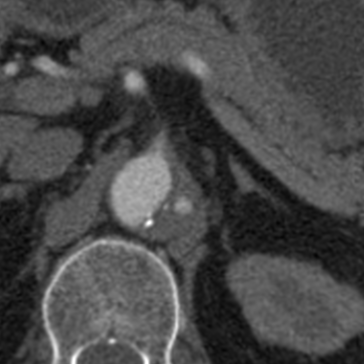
Transverse CT angiography image through the aorta.
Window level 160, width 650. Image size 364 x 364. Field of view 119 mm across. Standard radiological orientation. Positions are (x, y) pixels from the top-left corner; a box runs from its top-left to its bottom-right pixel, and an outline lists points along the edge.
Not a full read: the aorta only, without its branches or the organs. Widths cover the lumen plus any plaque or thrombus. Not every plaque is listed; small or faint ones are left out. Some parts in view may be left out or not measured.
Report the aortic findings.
[{"segment": "aorta", "location": "(112, 158)-(193, 235)", "finding": "dissection", "size": "about 26 mm across", "true lumen": "outline (135, 158) (166, 164) (170, 188) (155, 209) (145, 207) (140, 222) (129, 225) (116, 214) (112, 185) (116, 175), along the right anterior wall", "false lumen": "(183, 205), on the left side, near 200 HU", "non-calcified plaque or thrombus": "outline (170, 166) (181, 171) (191, 183) (193, 200) (180, 196) (175, 204) (176, 210) (182, 214) (190, 212) (191, 217) (181, 229) (168, 235) (141, 233) (138, 226) (152, 226) (155, 223) (152, 213) (159, 206) (166, 210) (169, 207), along the left posterior wall", "calcified plaque": "(149, 222), on the posterior side"}]